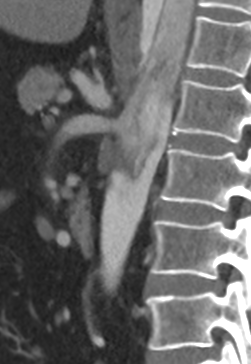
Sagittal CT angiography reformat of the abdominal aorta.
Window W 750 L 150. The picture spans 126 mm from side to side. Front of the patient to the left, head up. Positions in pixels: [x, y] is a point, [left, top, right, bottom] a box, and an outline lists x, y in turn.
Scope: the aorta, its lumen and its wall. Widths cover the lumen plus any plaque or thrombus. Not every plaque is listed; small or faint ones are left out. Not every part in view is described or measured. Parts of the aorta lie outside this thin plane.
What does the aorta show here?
Aorta from the descending thoracic part to the abdominal part outline [143, 0, 193, 0, 190, 34, 185, 40, 182, 71, 169, 97, 167, 146, 157, 162, 116, 280, 106, 282, 101, 244, 104, 190, 111, 174, 112, 148, 116, 137, 122, 136, 116, 125, 138, 88, 131, 74, 138, 69, 135, 62, 142, 53, 138, 48]: dissected, with a true and a false lumen, up to about 24 mm wide on this picture. True lumen: [149, 119]; [175, 29]. False lumen: outline [153, 80, 171, 102, 169, 134, 147, 177, 141, 215, 124, 237, 120, 271, 106, 282, 101, 233, 112, 174, 123, 172, 124, 182, 132, 184, 124, 188, 136, 189, 145, 154, 163, 127, 165, 106, 153, 103]; outline [143, 0, 165, 1, 158, 11, 158, 20, 153, 34, 153, 38, 158, 39, 154, 46, 156, 49, 149, 49, 149, 52, 154, 55, 150, 62, 146, 61, 144, 64, 141, 63, 142, 52, 139, 47]. Non-calcified plaque or thrombus: outline [118, 137, 122, 138, 122, 143, 129, 150, 134, 146, 139, 147, 134, 166, 136, 170, 141, 171, 136, 178, 131, 178, 123, 171, 110, 171, 112, 148]; outline [143, 65, 145, 73, 139, 83, 134, 83, 131, 77].